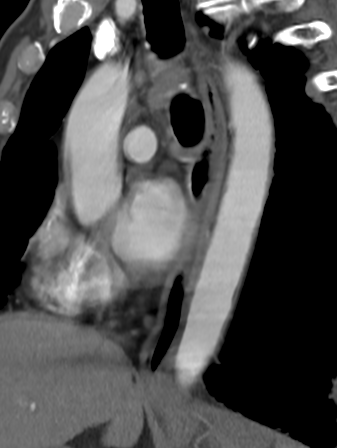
Oblique sagittal (candy-cane) CT angiography reformat of the thoracic aorta.
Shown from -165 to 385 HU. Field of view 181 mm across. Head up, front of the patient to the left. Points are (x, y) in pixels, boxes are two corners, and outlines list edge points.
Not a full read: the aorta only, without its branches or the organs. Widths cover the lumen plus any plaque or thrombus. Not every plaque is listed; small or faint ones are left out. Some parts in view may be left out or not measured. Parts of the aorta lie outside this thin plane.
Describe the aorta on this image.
Ascending aorta: (65, 63)-(129, 171)
- finding: no aneurysm, dissection or stenosis
- size: greatest width here about 28 mm
Descending aorta: outline (232, 64) (257, 77) (253, 80) (271, 121) (272, 159) (225, 331) (206, 356) (197, 378) (186, 385) (178, 378) (175, 358) (227, 189) (232, 111) (223, 89) (228, 82) (221, 80) (225, 75) (217, 70)
- finding: single lumen, without aneurysm or stenosis
- size: cut off-center by this plane
- non-calcified wall material: (227, 93), near 70 HU